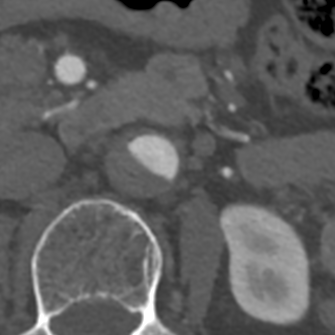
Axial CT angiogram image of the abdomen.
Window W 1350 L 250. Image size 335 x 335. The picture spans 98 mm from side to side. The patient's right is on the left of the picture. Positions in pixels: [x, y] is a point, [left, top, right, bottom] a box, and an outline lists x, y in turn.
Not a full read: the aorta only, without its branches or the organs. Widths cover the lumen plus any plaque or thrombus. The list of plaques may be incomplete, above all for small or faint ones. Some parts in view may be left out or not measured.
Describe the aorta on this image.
Abdominal aorta: [105, 135, 178, 196]
- finding: dissection
- size: 22 x 18 mm
- true lumen: [157, 154], on the left anterior side, near 520 HU
- false lumen: [127, 173], along the right posterior wall, near 80 HU